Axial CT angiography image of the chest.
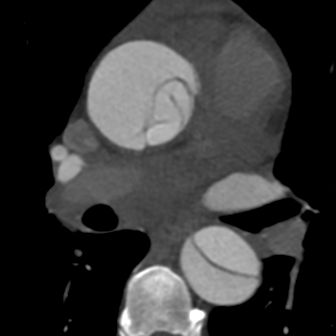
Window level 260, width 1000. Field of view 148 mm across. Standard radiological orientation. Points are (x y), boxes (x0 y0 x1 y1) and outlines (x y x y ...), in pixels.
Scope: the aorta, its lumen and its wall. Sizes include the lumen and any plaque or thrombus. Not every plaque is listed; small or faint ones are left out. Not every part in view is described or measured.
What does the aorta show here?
Ascending aorta (88 41 195 148): dissection, with two lumens, about 47 mm across. True lumen: outline (168 71 174 74 171 79 180 82 192 97 189 116 170 139 151 145 145 142 145 139 153 131 149 128 153 107 161 82 167 82 170 78), on the left posterior side. False lumen: outline (135 41 155 42 169 48 171 54 186 64 192 78 192 81 189 81 172 70 165 70 167 77 158 87 151 119 149 124 142 128 146 136 141 148 129 148 111 140 92 120 88 110 89 84 100 62 120 45), near 390 HU.
Descending thoracic aorta (182 226 257 303): dissection, measuring 37 by 31 mm. True lumen: outline (209 226 222 226 239 236 256 257 257 274 239 273 213 262 193 241 193 236 198 231), on the left anterior side. False lumen: (216 286), on the posterior side, near 400 HU.
The ascending aorta is involved: Stanford type A.